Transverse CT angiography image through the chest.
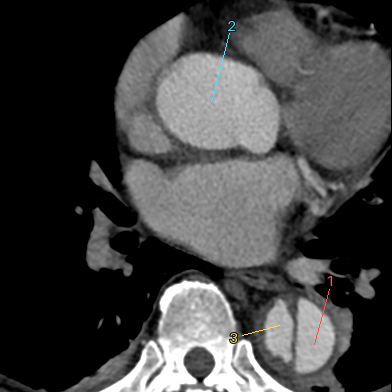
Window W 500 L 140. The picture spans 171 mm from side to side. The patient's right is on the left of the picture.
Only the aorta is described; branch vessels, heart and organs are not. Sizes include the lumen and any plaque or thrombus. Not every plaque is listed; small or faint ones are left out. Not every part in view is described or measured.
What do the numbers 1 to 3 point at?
1. False lumen of the descending thoracic aorta.
2. Lumen of the proximal ascending aorta.
3. True lumen of the descending thoracic aorta.
Mild dilatation of the proximal ascending aorta. Dissection of the descending thoracic aorta. The ascending aorta is spared here and on the rest of the scan: Stanford type B.